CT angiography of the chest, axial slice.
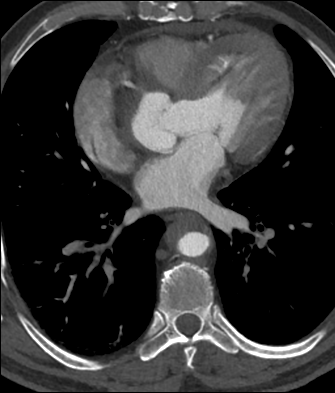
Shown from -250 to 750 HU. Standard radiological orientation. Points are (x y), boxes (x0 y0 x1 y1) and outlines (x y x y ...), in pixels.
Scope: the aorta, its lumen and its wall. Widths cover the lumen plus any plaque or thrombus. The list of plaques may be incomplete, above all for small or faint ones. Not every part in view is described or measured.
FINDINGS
Descending thoracic aorta outline (182 220 199 221 209 231 209 245 201 254 188 256 177 252 170 245 169 232): dissected, with a true and a false lumen. True lumen: outline (189 232 204 234 209 239 209 245 201 254 188 256 178 249 178 241), on the left posterior side, about 530 HU. False lumen: outline (182 220 199 221 207 228 210 237 199 231 187 231 177 240 176 247 178 250 176 251 169 243 169 232), along the right anterior wall, about 60 HU.
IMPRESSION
Dissection of the descending thoracic aorta.